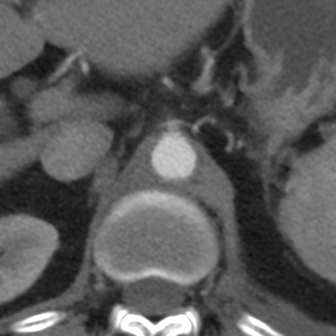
Transverse CT angiography image through the aorta.
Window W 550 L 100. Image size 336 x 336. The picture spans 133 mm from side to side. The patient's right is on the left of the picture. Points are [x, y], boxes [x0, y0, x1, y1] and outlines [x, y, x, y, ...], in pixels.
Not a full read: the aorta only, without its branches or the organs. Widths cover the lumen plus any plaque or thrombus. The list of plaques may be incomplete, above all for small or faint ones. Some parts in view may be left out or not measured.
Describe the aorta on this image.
Aorta outline [168, 131, 180, 133, 194, 152, 194, 165, 185, 176, 163, 176, 152, 163, 154, 146]: single lumen, without aneurysm or stenosis, about 18 mm across.